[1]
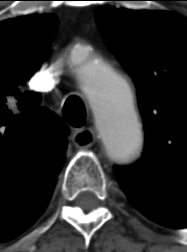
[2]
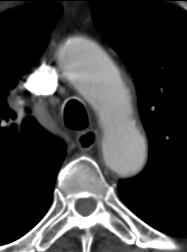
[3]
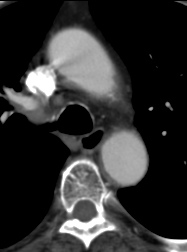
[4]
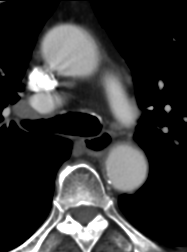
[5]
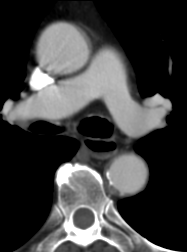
CT angiogram of the aorta, axial stack going downward.
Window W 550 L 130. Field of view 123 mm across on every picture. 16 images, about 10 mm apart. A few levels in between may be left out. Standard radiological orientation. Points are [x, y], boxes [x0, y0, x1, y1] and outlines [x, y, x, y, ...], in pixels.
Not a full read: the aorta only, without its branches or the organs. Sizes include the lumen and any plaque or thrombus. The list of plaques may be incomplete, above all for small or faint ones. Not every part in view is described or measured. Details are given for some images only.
Image 1. Aortic arch outline [75, 45, 90, 46, 92, 48, 91, 55, 106, 63, 126, 81, 130, 88, 134, 111, 140, 122, 141, 144, 138, 151, 126, 161, 118, 161, 112, 158, 108, 154, 103, 140, 98, 136, 93, 109, 81, 87, 81, 81, 77, 73, 70, 65, 71, 50]: single lumen, without aneurysm or stenosis, cut lengthwise, about 28 mm wide.
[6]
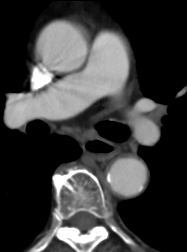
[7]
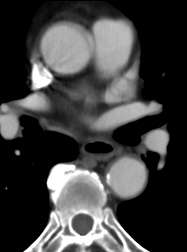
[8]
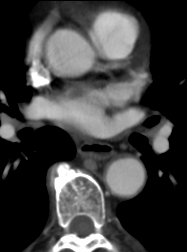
Image 6. Proximal ascending aorta [38, 21, 87, 71]: not aneurysmal, dissected or narrowed, measuring 34 by 32 mm. Descending thoracic aorta [105, 154, 149, 197]: not aneurysmal, dissected or narrowed, 29 x 27 mm. Contrast-filled lumen: [127, 175]. Wall calcification: [108, 178], on the right side.
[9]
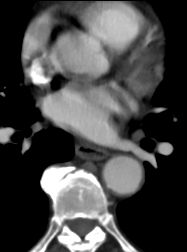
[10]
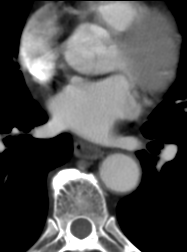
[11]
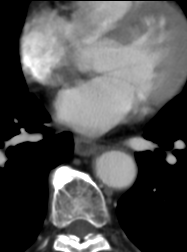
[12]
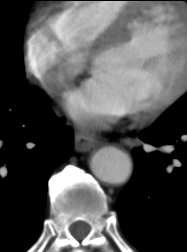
Image 11. Descending thoracic aorta [96, 151, 135, 187]: not aneurysmal, dissected or narrowed, diameter about 25 mm.
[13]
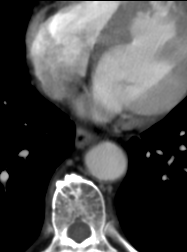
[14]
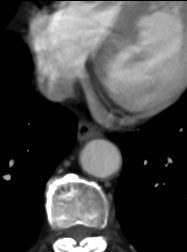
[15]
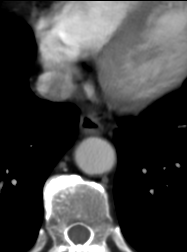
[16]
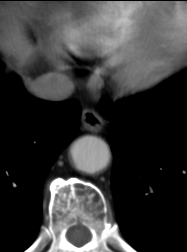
Image 13. Descending thoracic aorta [87, 143, 124, 179]: single lumen, without aneurysm or stenosis, about 25 mm across.
Conclusion:
Borderline calibre of the ascending aorta, seen on image 4. No dissection or stenosis on these images. Calcified and non-calcified wall material.